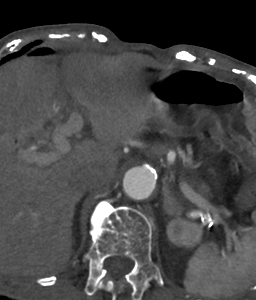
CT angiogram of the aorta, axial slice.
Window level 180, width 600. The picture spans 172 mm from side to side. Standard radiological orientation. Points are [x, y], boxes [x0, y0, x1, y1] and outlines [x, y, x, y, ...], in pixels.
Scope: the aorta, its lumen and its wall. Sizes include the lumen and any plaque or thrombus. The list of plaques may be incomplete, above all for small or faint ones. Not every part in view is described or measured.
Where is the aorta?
[124, 165, 155, 198].
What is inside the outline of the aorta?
Lumen: near 270 HU. Wall calcification: [153, 171], on the left anterior side.
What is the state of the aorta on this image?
Single lumen, without aneurysm or stenosis.
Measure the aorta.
Measuring 24 by 21 mm.